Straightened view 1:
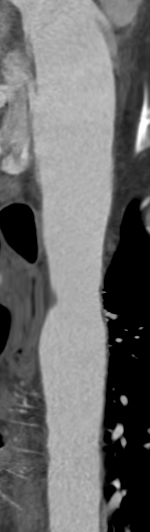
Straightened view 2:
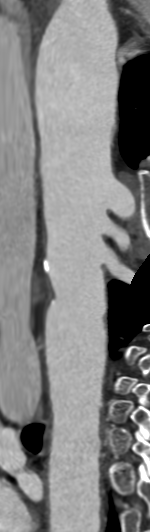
CT angiography: the aorta straightened along its center line, two perpendicular views.
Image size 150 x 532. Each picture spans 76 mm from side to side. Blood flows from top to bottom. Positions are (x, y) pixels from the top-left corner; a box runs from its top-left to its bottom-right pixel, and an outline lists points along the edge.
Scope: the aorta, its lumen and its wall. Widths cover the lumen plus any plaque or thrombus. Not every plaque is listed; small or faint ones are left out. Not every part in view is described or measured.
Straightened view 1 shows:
Aorta from the ascending part to the descending thoracic part: outline (53, 0) (91, 0) (108, 19) (115, 45) (111, 58) (115, 97) (111, 203) (98, 287) (106, 359) (98, 433) (98, 531) (50, 529) (49, 429) (38, 350) (56, 297) (44, 245) (43, 193) (28, 114) (36, 65) (25, 38)
- finding: mild dilatation in the ascending part
- size: greatest width here about 43 mm
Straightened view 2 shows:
Aorta from the ascending part to the descending thoracic part: outline (61, 0) (93, 0) (117, 37) (109, 150) (111, 172) (122, 185) (106, 211) (110, 224) (101, 239) (107, 255) (100, 266) (106, 340) (98, 408) (98, 531) (50, 531) (54, 413) (45, 328) (48, 302) (56, 294) (43, 267) (48, 234) (35, 77) (42, 38)
- finding: wider than usual in the ascending part
- size: up to about 41 mm wide on this picture
- wall calcification: (46, 267)
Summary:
Mild dilatation of the ascending aorta. Atherosclerosis, with aortic wall calcification.